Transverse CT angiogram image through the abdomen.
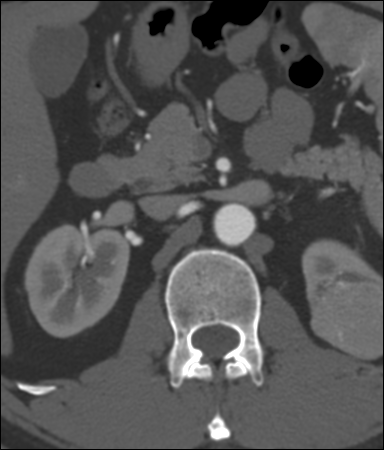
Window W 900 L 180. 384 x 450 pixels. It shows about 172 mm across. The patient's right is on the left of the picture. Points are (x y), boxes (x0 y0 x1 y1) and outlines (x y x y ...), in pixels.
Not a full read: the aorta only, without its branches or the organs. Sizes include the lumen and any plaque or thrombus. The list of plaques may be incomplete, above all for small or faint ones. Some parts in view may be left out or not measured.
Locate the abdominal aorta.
Outline (228 204 245 207 254 218 252 232 239 243 224 242 215 230 216 215).
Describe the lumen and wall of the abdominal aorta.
Lumen: about 390 HU.
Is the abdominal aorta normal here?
Not aneurysmal, dissected or narrowed.
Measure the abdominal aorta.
Measuring 18 by 18 mm.